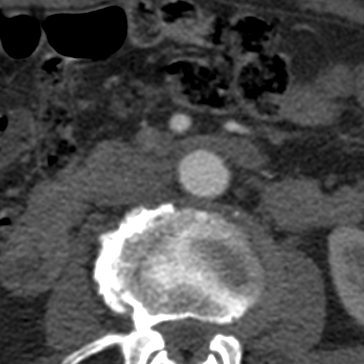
CT angiogram of the abdomen, axial slice.
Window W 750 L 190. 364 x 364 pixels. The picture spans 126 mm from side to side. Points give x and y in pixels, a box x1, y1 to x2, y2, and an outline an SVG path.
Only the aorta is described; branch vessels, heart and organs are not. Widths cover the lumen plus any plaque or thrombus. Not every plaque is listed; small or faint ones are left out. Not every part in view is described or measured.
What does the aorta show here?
[{"segment": "abdominal aorta", "location": "x1=177 y1=146 x2=228 y2=200", "finding": "single lumen, without aneurysm or stenosis", "size": "measuring 19 by 18 mm", "contrast-filled lumen": "(x=202, y=173)"}]